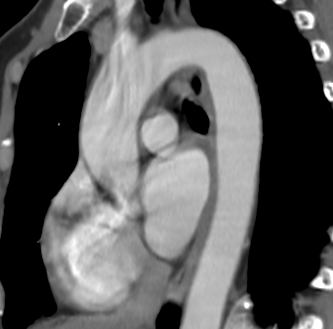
CT angiogram, oblique sagittal view along the aortic arch.
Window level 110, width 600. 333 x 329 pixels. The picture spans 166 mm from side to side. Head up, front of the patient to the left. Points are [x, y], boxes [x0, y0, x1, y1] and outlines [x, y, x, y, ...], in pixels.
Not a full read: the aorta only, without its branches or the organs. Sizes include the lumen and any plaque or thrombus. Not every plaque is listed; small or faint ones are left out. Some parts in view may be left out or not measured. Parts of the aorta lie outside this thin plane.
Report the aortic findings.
[{"segment": "aorta from the ascending part to the descending thoracic part", "location": "outline [167, 31, 209, 31, 224, 39, 247, 62, 259, 104, 244, 247, 217, 328, 183, 328, 219, 190, 216, 111, 202, 66, 181, 65, 146, 97, 135, 122, 136, 165, 125, 172, 131, 180, 86, 180, 84, 172, 90, 169, 84, 167, 79, 132, 110, 54, 137, 49]", "finding": "no aneurysm, dissection or stenosis", "size": "up to about 27 mm wide on this picture"}]